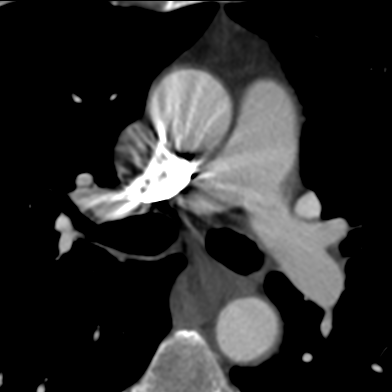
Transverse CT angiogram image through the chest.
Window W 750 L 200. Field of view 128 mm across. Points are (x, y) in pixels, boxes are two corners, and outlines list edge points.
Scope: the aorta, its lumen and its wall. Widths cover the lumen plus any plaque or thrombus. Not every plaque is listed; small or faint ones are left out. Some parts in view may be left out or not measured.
Findings:
Ascending aorta outline (176, 67) (210, 74) (229, 94) (231, 119) (221, 141) (212, 150) (171, 148) (167, 144) (167, 128) (157, 124) (148, 113) (150, 93): no aneurysm, dissection or stenosis, diameter about 27 mm. Contrast-filled lumen: about 310 HU.
Descending thoracic aorta outline (243, 296) (257, 296) (272, 307) (278, 317) (278, 334) (265, 355) (251, 361) (232, 361) (218, 346) (216, 323) (220, 311) (231, 300): no aneurysm, dissection or stenosis, measuring 22 by 20 mm. Contrast-filled lumen: near 320 HU.
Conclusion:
No aneurysm, dissection or stenosis here.